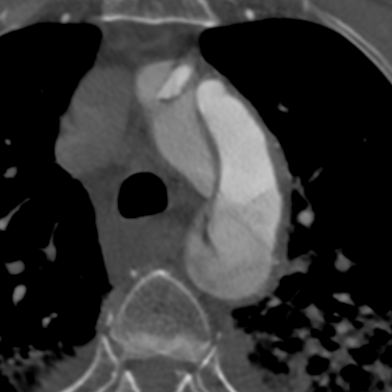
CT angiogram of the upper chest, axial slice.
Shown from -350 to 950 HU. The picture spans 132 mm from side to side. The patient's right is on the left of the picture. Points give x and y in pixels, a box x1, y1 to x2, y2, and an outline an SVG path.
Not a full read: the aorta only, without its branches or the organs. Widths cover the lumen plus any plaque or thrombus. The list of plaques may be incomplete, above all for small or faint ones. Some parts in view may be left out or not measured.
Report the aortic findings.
Aortic arch outline M160 63L189 65L199 77L216 79L256 118L266 138L280 194V220L266 278L234 302L214 298L188 272L190 243L208 229L213 202L156 141V113L140 97L138 77Z: dissection, with two lumens, cut lengthwise, about 30 mm wide. True lumen: outline M206 79H216L231 96H236L264 132L274 168V174L270 176L276 178L280 194V220L270 252L253 239L233 212L213 208L219 189L217 134L208 129L196 107L190 108L189 92Z, about 580 HU. False lumen: outline M185 94L189 95L193 135L201 141L207 155L205 161L211 171L209 185L170 161L162 149V141L168 139L156 127L164 114L176 113V103Z; outline M217 210L233 213L252 240L266 251L262 266L268 268L266 278L252 292L234 302H222L213 297V293L231 282L221 271L215 253L217 239L210 232L213 212Z.